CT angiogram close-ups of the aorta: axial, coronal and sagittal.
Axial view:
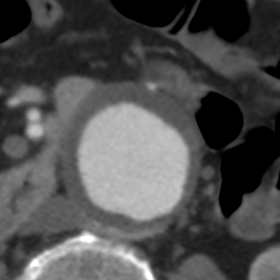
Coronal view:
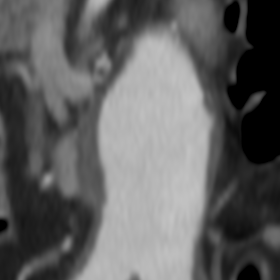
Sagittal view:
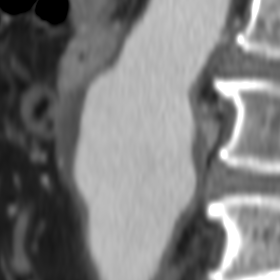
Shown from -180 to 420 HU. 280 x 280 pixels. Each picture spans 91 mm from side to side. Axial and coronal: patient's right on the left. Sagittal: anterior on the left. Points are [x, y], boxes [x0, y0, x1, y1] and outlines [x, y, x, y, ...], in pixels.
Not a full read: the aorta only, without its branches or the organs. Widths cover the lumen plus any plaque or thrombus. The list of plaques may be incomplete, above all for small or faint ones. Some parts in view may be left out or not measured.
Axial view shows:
Abdominal aorta [59, 81, 204, 226]: aneurysmal dilatation, 47 x 47 mm. Lumen: outline [121, 104, 132, 104, 156, 116, 173, 129, 186, 146, 188, 164, 180, 199, 167, 212, 142, 220, 99, 206, 88, 195, 80, 170, 78, 150, 88, 123, 107, 108]. Non-calcified plaque or thrombus: [164, 107], nearly circumferential, near 20 HU.
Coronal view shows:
Abdominal aorta [67, 26, 225, 279]: aneurysm, up to about 45 mm wide on this picture. Lumen: [154, 151]. Non-calcified plaque or thrombus: [92, 170]; [216, 148].
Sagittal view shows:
Abdominal aorta [55, 5, 229, 279]: aneurysm, up to about 46 mm wide on this picture. Non-calcified plaque or thrombus: [67, 142]; [182, 219].
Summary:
Aneurysm of the abdominal aorta. Non-calcified plaque or thrombus.